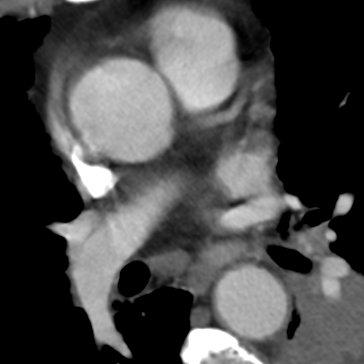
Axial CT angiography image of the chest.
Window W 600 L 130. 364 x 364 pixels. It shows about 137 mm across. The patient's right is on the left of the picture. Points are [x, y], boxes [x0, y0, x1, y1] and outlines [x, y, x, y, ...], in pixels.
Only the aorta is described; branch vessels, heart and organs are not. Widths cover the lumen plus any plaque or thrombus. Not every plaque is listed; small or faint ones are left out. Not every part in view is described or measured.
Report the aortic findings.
Ascending aorta [68, 58, 170, 159]: mildly dilated, about 40 mm across. Patent lumen: near 260 HU.
Descending thoracic aorta [210, 266, 284, 336]: no aneurysm, dissection or stenosis, measuring 29 by 26 mm. Non-calcified plaque or thrombus: [213, 306], along the right wall.